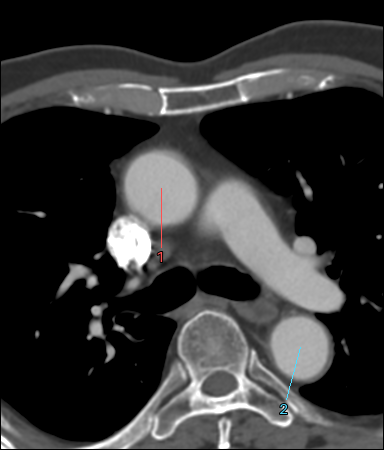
Axial CT angiogram image of the chest.
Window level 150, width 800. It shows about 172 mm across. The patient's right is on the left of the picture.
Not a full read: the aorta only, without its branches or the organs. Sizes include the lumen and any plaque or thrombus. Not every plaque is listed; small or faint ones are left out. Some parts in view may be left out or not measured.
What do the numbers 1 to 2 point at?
1. Patent lumen of the ascending aorta.
2. Patent lumen of the descending aorta.
No aneurysm, dissection or stenosis here.